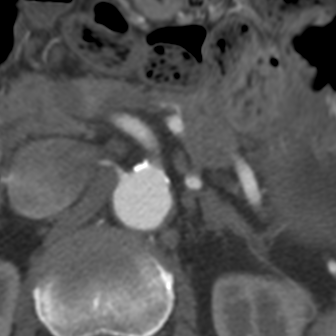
Transverse CT angiogram image through the aorta.
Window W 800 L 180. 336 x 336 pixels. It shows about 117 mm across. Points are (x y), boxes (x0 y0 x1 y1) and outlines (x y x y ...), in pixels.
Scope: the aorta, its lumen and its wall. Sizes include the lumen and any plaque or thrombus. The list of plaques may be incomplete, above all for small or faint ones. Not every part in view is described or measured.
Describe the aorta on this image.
[{"segment": "aorta", "location": "outline (138 161 148 161 169 174 169 208 162 219 150 227 128 225 115 208 115 191 120 179 131 174)", "finding": "single lumen, without aneurysm or stenosis", "size": "measuring 23 by 19 mm", "wall calcification": "(137 168), along the anterior wall"}]